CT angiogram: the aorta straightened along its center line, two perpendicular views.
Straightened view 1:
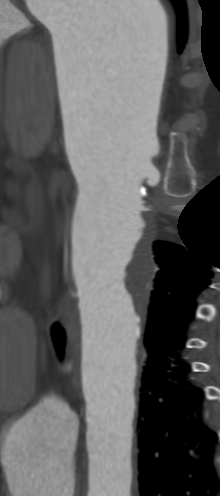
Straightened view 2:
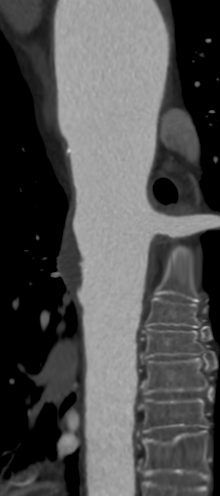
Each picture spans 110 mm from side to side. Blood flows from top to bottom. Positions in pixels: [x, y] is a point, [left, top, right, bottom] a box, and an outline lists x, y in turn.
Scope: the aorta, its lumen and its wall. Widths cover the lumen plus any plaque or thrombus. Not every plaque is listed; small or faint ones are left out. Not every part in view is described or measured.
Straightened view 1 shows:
Aorta from the ascending part to the descending thoracic part [28, 0, 168, 396]: aneurysmal dilatation, greatest width here about 56 mm. Non-calcified plaque or thrombus: outline [144, 211, 155, 221, 156, 236, 149, 252, 156, 273, 151, 274, 152, 278, 144, 285, 146, 296, 144, 317, 141, 318, 125, 284, 125, 271, 144, 234]; [139, 358]; [149, 201]. Wall calcification: [143, 191].
Descending aorta [84, 394, 135, 495]: no aneurysm, dissection or stenosis, greatest width here about 24 mm. Non-calcified plaque or thrombus: [133, 489], about 40 HU.
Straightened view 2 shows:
Aorta from the ascending part to the descending thoracic part [54, 0, 169, 396]: aneurysm, greatest width here about 57 mm. Non-calcified plaque or thrombus: [70, 265]; [149, 271].
Descending aorta [81, 395, 135, 495]: single lumen, without aneurysm or stenosis, greatest width here about 24 mm.
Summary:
Aneurysm of the ascending aorta, aortic arch and descending aorta. Calcified plaque and non-calcified plaque or thrombus.